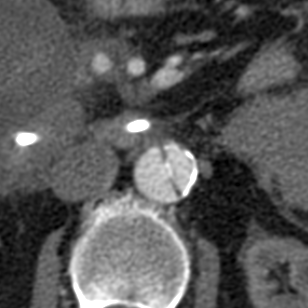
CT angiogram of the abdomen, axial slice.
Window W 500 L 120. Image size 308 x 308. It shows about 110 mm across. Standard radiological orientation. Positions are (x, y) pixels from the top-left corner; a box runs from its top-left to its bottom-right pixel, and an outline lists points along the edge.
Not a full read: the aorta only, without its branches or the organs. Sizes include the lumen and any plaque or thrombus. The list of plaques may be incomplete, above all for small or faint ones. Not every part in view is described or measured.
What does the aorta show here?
Abdominal aorta: (135, 143)-(196, 202)
- finding: dissected, with a true and a false lumen
- size: diameter about 22 mm
- true lumen: (179, 182), on the left posterior side; outline (174, 151) (181, 151) (190, 162) (192, 173) (188, 179) (174, 164), on the left anterior side
- false lumen: (150, 180), along the right wall, near 240 HU
- calcified plaque: (193, 177), along the left wall